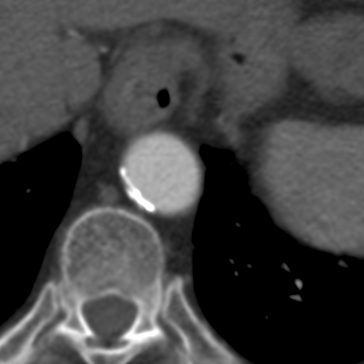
Axial CT angiography image of the aorta.
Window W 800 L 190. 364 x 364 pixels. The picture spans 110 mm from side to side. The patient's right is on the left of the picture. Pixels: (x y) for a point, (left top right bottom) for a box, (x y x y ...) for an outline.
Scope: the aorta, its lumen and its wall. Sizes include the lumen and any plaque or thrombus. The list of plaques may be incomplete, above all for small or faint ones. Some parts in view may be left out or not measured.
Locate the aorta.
(126 134 196 211).
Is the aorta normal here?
No aneurysm, dissection or stenosis.
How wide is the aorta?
About 23 mm across.
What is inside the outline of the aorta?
Contrast-filled lumen: near 330 HU. Calcified plaque: (148 206), along the right posterior wall.